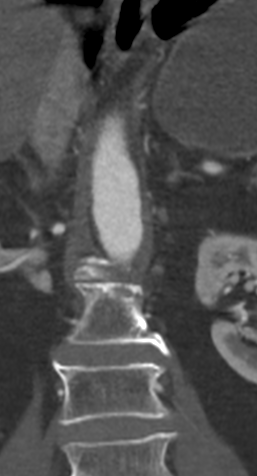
Coronal CT angiography reformat of the abdominal aorta.
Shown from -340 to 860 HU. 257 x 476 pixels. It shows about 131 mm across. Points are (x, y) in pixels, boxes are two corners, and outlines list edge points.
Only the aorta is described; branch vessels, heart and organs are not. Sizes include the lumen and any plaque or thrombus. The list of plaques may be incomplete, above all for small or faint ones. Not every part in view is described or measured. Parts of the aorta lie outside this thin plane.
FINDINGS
Abdominal aorta outline (107, 121) (119, 121) (124, 148) (138, 181) (142, 237) (138, 247) (128, 260) (118, 260) (106, 250) (100, 239) (93, 213) (94, 197) (91, 190) (93, 188) (93, 160): no dissection or stenosis seen; the true width is hard to judge on this cut, up to about 24 mm wide on this picture.
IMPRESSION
No dissection or stenosis here.